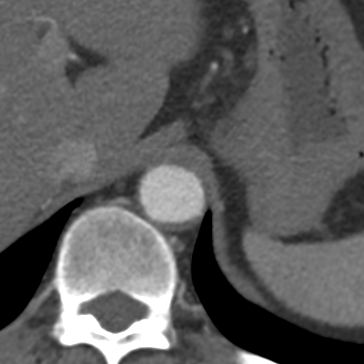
Axial CT angiography image of the aorta.
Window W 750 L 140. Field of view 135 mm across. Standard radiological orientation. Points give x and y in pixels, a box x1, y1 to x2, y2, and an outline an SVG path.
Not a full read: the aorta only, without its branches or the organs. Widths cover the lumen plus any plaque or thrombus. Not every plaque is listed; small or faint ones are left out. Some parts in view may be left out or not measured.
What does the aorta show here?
Aorta x1=141 y1=166 x2=205 y2=230: no aneurysm, dissection or stenosis, 26 x 23 mm. Non-calcified plaque or thrombus: outline M200 214L199 223L187 230H162L153 224L154 221H186Z, on the posterior side.